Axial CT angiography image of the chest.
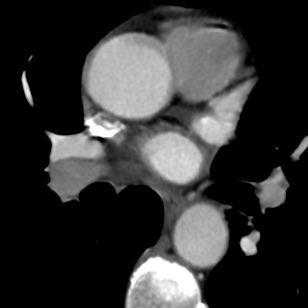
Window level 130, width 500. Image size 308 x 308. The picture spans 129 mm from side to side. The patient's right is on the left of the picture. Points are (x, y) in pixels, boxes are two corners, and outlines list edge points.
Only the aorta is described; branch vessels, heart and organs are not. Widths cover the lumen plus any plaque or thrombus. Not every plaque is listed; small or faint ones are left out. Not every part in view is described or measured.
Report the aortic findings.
Proximal ascending aorta: outline (118, 37) (130, 37) (136, 45) (154, 49) (169, 68) (165, 100) (153, 112) (142, 117) (115, 114) (97, 101) (89, 91) (89, 72) (97, 51) (105, 43)
- finding: no aneurysm, dissection or stenosis
- size: diameter about 34 mm
- contrast-filled lumen: near 250 HU
Descending thoracic aorta: outline (193, 207) (213, 210) (224, 227) (224, 242) (220, 253) (207, 264) (193, 264) (180, 254) (175, 243) (178, 222)
- finding: not aneurysmal, dissected or narrowed
- size: measuring 25 by 21 mm
- contrast-filled lumen: about 220 HU